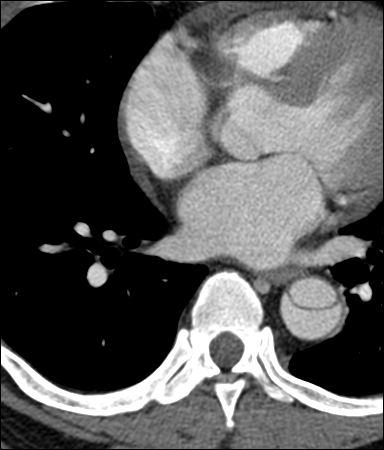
Axial CT angiogram image of the chest.
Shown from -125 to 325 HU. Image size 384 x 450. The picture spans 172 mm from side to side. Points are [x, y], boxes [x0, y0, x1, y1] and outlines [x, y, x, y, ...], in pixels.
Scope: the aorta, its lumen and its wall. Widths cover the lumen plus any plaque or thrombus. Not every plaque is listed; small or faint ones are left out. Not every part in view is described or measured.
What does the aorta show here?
Descending aorta: [282, 278, 341, 338]
- finding: dissection
- size: measuring 27 by 26 mm
- true lumen: outline [310, 278, 323, 281, 332, 290, 335, 300, 320, 308, 300, 305, 290, 293, 290, 289, 297, 281], on the anterior side, about 190 HU
- false lumen: outline [283, 296, 290, 298, 298, 308, 307, 311, 322, 311, 339, 306, 339, 319, 322, 336, 298, 336, 282, 317], along the posterior wall, about 190 HU